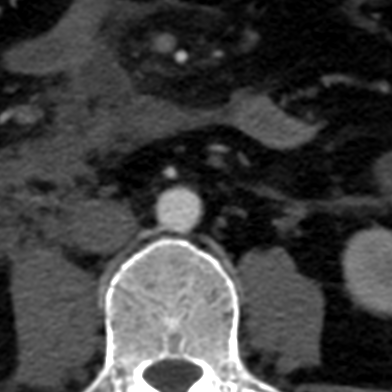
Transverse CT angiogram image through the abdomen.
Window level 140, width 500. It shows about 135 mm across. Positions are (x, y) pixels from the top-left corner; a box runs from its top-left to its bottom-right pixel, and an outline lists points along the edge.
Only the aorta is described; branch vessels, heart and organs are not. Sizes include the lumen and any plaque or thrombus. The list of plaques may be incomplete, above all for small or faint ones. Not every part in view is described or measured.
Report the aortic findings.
Abdominal aorta outline (177, 189) (193, 193) (199, 201) (199, 213) (186, 231) (165, 229) (159, 221) (159, 199): unremarkable, about 15 mm across. Contrast-filled lumen: about 230 HU.